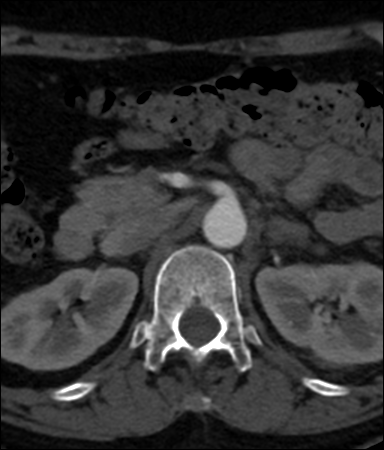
CT angiogram of the aorta, axial slice.
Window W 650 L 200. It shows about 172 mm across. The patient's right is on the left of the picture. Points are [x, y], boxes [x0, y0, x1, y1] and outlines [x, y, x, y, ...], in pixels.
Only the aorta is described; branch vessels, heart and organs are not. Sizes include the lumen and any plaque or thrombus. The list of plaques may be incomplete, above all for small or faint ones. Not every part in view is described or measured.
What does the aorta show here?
Aorta [206, 198, 243, 243]: normal, 21 x 17 mm. Lumen: about 290 HU.